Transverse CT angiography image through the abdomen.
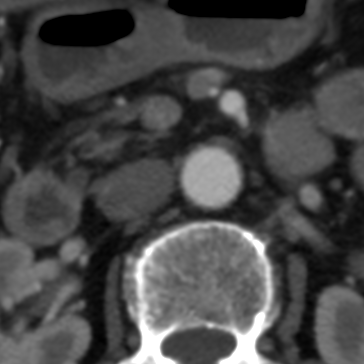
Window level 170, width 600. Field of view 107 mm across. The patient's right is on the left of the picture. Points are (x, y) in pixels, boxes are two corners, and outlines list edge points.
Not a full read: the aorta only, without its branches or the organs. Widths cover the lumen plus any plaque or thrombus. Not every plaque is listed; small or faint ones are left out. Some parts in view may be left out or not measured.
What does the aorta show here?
[{"segment": "abdominal aorta", "location": "(184, 149)-(238, 205)", "finding": "not aneurysmal, dissected or narrowed", "size": "17 x 16 mm", "lumen": "near 260 HU"}]